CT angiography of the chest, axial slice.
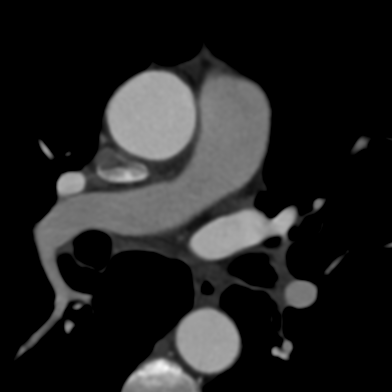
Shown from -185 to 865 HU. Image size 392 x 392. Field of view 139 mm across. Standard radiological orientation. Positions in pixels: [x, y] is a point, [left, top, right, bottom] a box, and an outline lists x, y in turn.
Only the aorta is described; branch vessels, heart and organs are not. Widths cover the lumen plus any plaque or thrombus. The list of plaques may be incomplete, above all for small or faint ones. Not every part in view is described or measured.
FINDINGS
Ascending aorta outline [148, 70, 174, 74, 186, 84, 195, 101, 195, 128, 189, 141, 176, 154, 163, 160, 149, 160, 125, 151, 113, 139, 107, 124, 107, 107, 115, 93, 128, 80]: single lumen, without aneurysm or stenosis, measuring 32 by 31 mm.
Descending thoracic aorta outline [200, 308, 211, 308, 223, 314, 237, 330, 237, 355, 220, 371, 193, 368, 175, 342, 179, 324]: single lumen, without aneurysm or stenosis, measuring 23 by 21 mm.
Summary:
No aneurysm, dissection or stenosis here.